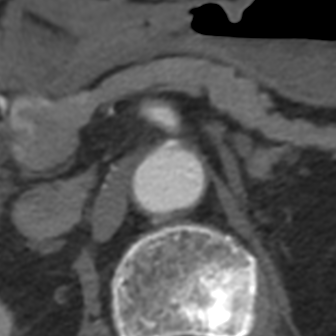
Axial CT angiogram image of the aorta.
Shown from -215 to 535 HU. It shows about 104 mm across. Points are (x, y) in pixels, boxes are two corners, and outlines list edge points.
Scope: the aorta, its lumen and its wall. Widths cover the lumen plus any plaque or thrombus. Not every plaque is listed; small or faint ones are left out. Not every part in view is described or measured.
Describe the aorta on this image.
Aorta outline (165, 137) (188, 141) (201, 154) (205, 183) (201, 196) (183, 214) (159, 218) (147, 214) (135, 203) (128, 179) (139, 155) (153, 141): no aneurysm, dissection or stenosis, 26 x 23 mm. Patent lumen: (169, 179). Non-calcified wall material: (154, 146), on the right anterior side; (183, 145), on the left anterior side.